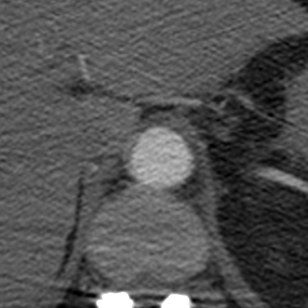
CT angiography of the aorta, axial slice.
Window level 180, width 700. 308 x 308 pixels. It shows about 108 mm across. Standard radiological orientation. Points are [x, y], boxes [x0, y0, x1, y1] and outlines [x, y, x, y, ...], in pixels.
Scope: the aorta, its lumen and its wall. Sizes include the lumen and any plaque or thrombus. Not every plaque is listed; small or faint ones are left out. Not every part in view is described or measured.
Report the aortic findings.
Aorta [131, 127, 191, 189]: single lumen, without aneurysm or stenosis, diameter about 22 mm. Contrast-filled lumen: about 280 HU.